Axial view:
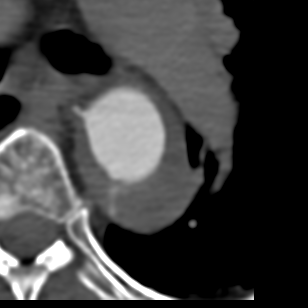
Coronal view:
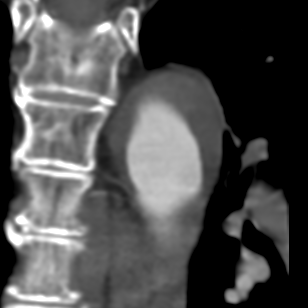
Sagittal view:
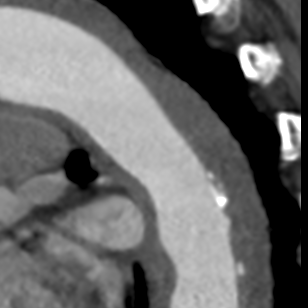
Enlarged CT angiogram views of one spot on the aorta in three planes.
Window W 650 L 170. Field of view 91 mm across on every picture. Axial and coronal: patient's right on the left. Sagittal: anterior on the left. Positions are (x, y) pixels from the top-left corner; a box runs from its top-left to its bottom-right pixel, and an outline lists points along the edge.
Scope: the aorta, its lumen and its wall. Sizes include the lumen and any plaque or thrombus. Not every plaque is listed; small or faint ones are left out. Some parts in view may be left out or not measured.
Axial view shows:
[{"segment": "descending thoracic aorta", "location": "(74, 74)-(190, 229)", "finding": "non-enhancing thickening of the wall that narrows the lumen", "size": "about 33 mm wide, cut at a slant", "patent lumen": "(126, 133), on the anterior side, 40% of the cross-section", "wall thickening": "(142, 201), nearly circumferential"}]
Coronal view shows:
[{"segment": "descending thoracic aorta", "location": "(106, 73)-(226, 235)", "finding": "non-enhancing wall thickening beside a narrowed lumen", "size": "up to about 31 mm wide on this picture", "patent lumen": "(164, 161)", "wall thickening": "(190, 102)"}]
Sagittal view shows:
[{"segment": "aorta from the arch to the descending thoracic part", "location": "outline (0, 0) (94, 0) (124, 24) (158, 71) (215, 113) (245, 164) (252, 203) (267, 219) (261, 229) (270, 250) (271, 307) (166, 306) (166, 249) (141, 202) (150, 199) (117, 168) (97, 162) (76, 132) (39, 117) (38, 109) (0, 106)", "finding": "non-enhancing wall thickening beside a narrowed lumen", "size": "greatest width here about 35 mm", "patent lumen": "(59, 68)", "wall thickening": "(62, 121); (201, 132)", "calcified plaque": "(221, 200)"}]
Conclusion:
Non-enhancing wall thickening of the aortic arch and descending thoracic aorta. Aortic wall calcification.